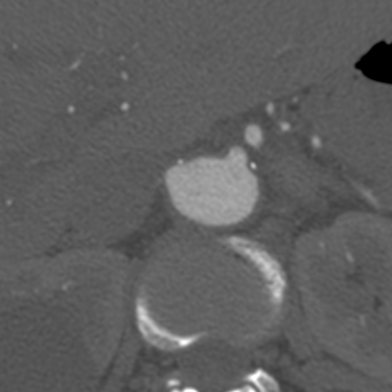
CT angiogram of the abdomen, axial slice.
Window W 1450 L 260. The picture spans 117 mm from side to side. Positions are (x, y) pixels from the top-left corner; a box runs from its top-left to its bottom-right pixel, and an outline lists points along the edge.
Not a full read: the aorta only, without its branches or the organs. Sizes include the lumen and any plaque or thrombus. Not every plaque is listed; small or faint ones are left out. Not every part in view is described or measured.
Findings:
Abdominal aorta outline (232, 149) (240, 149) (254, 163) (259, 186) (254, 209) (243, 220) (227, 227) (188, 220) (172, 206) (163, 173) (176, 158) (225, 156): not aneurysmal, dissected or narrowed, about 23 mm wide, cut at a slant. Patent lumen: near 430 HU. Calcified plaque: (253, 165), on the left anterior side.
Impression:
No aneurysm, dissection or stenosis here. Aortic wall calcification.